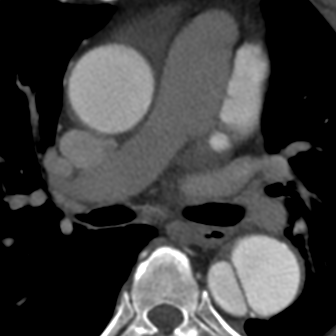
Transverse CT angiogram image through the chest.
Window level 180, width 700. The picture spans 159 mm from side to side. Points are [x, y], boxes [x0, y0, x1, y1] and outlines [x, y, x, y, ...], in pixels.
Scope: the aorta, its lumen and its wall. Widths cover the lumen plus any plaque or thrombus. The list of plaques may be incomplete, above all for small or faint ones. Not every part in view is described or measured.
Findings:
Ascending aorta [70, 49, 150, 130]: slightly wide (borderline), with no dissection or stenosis, diameter about 38 mm.
Descending thoracic aorta [209, 235, 300, 316]: aneurysm with dissection, about 40 mm across. True lumen: outline [221, 260, 232, 265, 236, 272, 236, 279, 243, 289, 248, 309, 243, 316, 233, 315, 230, 312, 212, 279, 209, 278, 209, 269], along the right wall, near 310 HU. False lumen: [269, 273], near 350 HU.
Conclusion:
Borderline calibre of the ascending aorta. Aneurysm with dissection of the descending thoracic aorta. The ascending aorta is spared here and on the rest of the scan: Stanford type B.